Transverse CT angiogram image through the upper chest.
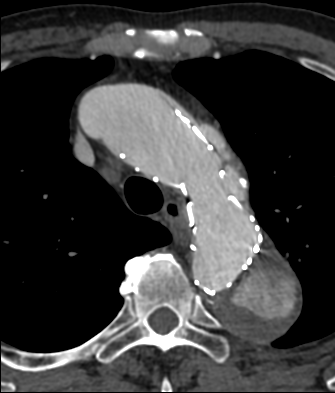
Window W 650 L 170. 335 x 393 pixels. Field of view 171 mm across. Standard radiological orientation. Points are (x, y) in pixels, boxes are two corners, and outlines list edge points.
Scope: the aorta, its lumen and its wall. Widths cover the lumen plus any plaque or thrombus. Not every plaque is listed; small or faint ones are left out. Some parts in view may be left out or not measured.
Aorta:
Aortic arch outline (118, 84) (160, 90) (224, 141) (245, 190) (252, 222) (299, 283) (299, 312) (279, 336) (261, 342) (244, 340) (221, 322) (203, 298) (193, 266) (193, 231) (183, 213) (189, 200) (186, 186) (146, 176) (81, 126) (83, 97) (99, 86): partly aneurysmal, seen along its length, about 44 mm in width. Patent lumen: (135, 121). False lumen: (213, 135); (231, 171); (250, 290). Non-calcified plaque or thrombus: (247, 322). A stent is in place; its struts show as bright spots around the lumen.
Impression:
Aneurysm in part of the aortic arch.